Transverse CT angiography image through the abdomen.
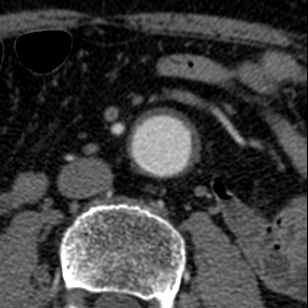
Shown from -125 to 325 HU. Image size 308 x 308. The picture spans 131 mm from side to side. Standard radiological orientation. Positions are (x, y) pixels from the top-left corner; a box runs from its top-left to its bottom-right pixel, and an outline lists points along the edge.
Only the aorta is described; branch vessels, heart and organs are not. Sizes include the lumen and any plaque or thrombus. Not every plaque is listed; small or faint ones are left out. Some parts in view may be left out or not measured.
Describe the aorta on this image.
[{"segment": "abdominal aorta", "location": "(131, 116)-(190, 175)", "finding": "mildly dilated", "size": "measuring 26 by 26 mm"}]